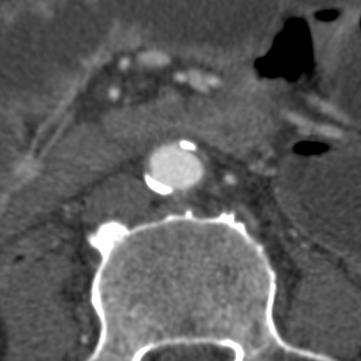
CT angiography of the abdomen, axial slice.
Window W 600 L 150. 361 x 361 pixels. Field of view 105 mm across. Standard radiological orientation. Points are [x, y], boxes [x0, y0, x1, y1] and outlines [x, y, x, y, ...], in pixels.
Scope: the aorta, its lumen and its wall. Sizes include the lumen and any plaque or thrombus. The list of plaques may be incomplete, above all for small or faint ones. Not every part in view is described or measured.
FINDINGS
Abdominal aorta [143, 141, 204, 196]: no aneurysm, dissection or stenosis, measuring 19 by 16 mm. Lumen: outline [168, 145, 184, 157, 195, 156, 201, 164, 202, 176, 187, 189, 173, 189, 169, 182, 150, 172, 152, 153], near 320 HU. Calcified plaque: [158, 188], on the right posterior side; [185, 145], along the left anterior wall.
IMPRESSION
No aneurysm, dissection or stenosis here. Atherosclerosis, with aortic wall calcification.